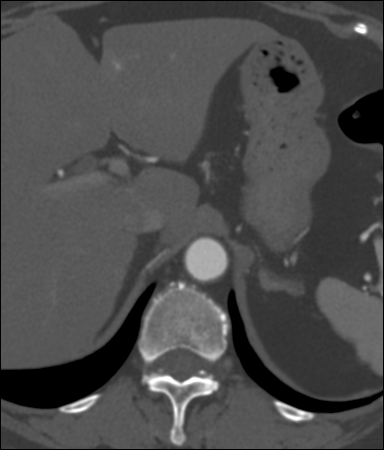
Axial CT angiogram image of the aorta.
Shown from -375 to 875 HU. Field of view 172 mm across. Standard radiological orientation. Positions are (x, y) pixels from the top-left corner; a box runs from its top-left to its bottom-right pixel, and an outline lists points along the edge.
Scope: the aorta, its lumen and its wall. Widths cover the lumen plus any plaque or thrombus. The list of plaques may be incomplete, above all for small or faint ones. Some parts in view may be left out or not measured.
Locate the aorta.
Outline (200, 237) (216, 240) (227, 255) (224, 272) (207, 281) (194, 278) (185, 265) (186, 249).
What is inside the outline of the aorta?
Lumen: about 470 HU.
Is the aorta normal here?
Not aneurysmal, dissected or narrowed.
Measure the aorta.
Diameter about 20 mm.